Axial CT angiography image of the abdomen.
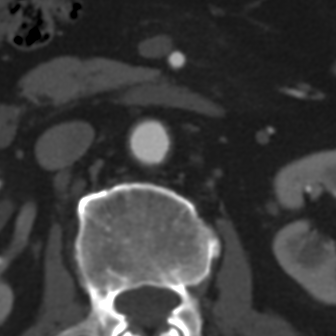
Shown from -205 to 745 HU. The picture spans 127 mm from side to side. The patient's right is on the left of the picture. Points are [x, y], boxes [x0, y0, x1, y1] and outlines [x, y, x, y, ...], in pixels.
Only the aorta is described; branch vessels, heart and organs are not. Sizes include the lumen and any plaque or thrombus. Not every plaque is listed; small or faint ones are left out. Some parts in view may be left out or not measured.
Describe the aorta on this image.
Abdominal aorta [130, 121, 168, 162]: no aneurysm, dissection or stenosis, 16 x 15 mm.